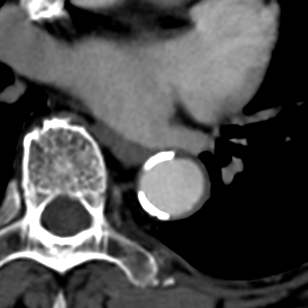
Transverse CT angiography image through the chest.
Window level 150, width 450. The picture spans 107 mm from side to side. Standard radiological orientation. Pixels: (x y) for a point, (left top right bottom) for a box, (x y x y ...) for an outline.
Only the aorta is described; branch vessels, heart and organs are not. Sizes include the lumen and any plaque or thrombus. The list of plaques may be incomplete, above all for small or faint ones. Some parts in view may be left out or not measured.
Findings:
Descending thoracic aorta (137 150 205 220): not aneurysmal, dissected or narrowed, measuring 25 by 24 mm. Patent lumen: outline (175 158 189 159 197 165 203 179 203 193 196 205 190 204 184 214 173 217 145 195 139 187 139 179 144 170). Calcified plaque: (146 205), on the right posterior side; (163 156), on the anterior side.
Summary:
No aneurysm, dissection or stenosis here. Atherosclerosis, with aortic wall calcification.